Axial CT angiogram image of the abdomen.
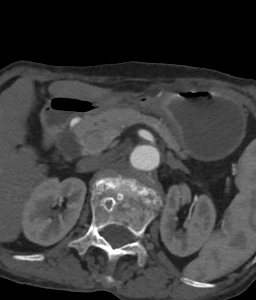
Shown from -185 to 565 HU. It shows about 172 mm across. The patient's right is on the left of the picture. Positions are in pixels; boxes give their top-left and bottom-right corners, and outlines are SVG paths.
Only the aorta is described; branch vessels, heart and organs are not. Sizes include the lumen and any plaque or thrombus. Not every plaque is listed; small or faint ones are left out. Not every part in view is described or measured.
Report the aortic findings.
Abdominal aorta x1=131 y1=146 x2=158 y2=169: no aneurysm, dissection or stenosis, measuring 19 by 16 mm.